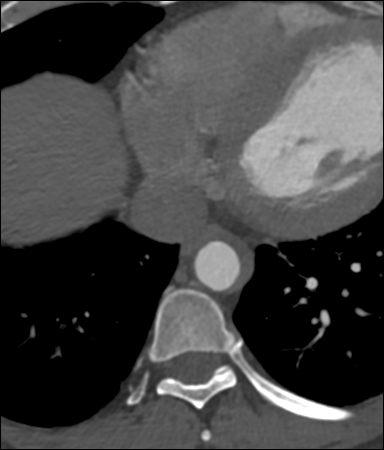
Axial CT angiogram image of the chest.
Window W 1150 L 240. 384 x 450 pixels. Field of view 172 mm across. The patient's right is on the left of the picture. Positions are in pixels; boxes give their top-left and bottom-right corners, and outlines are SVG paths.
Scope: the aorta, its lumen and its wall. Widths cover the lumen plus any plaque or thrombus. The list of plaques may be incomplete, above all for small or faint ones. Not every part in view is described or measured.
FINDINGS
Descending thoracic aorta outline M220 236L241 239L251 249L254 257V269L248 281L233 290H213L204 284L195 272V258L198 252L208 242Z: non-enhancing wall thickening beside the lumen, 27 x 25 mm. Patent lumen: (x=217, y=265), along the right wall, taking 65% of the vessel's area. Wall thickening: outline M220 236L241 239L251 249L254 257V269L248 281L233 290H229V287L239 276L240 261L236 251L219 240Z, along the left wall.
IMPRESSION
Non-enhancing wall thickening of the descending thoracic aorta.